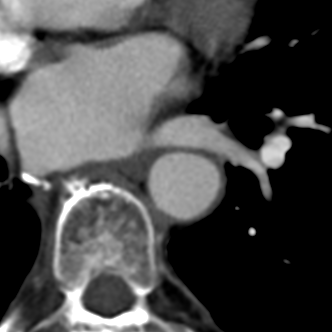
Axial CT angiography image of the chest.
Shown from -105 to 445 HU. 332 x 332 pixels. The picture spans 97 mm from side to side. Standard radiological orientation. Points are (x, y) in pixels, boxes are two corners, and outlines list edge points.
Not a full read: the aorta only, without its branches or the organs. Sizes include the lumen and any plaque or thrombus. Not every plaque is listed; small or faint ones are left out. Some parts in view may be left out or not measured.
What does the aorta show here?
[{"segment": "descending thoracic aorta", "location": "outline (169, 153) (205, 158) (217, 172) (213, 200) (191, 217) (175, 217) (154, 203) (149, 173)", "finding": "no aneurysm, dissection or stenosis", "size": "measuring 20 by 19 mm"}]